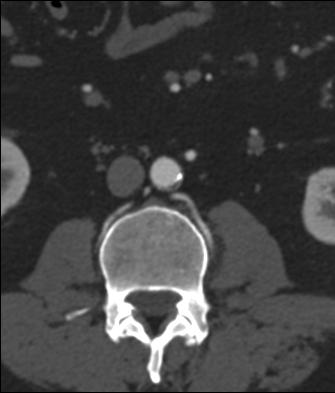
Axial CT angiogram image of the abdomen.
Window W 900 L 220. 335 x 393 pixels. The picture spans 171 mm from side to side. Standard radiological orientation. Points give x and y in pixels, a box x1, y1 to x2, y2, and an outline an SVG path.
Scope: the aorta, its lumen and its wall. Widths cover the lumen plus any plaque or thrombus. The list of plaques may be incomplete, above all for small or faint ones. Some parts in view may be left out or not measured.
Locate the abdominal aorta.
x1=151 y1=159 x2=182 y2=189.
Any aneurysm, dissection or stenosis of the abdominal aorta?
Single lumen, without aneurysm or stenosis.
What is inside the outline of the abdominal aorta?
Patent lumen: outline M160 159L173 161L179 170L173 178L174 182L167 186H158L151 176L153 164Z, about 350 HU. Calcified plaque: (x=179, y=176), along the left posterior wall.
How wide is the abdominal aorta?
Diameter about 16 mm.